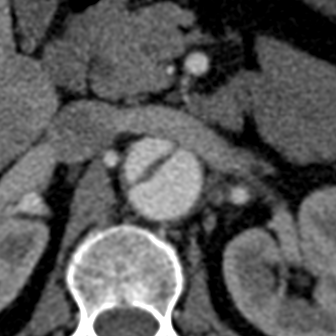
CT angiogram of the aorta, axial slice.
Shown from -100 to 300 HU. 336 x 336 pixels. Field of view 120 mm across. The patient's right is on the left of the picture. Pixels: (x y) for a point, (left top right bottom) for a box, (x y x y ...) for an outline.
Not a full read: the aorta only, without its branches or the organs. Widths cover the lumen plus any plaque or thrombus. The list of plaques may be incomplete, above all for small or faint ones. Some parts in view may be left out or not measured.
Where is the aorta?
(125 138 201 220).
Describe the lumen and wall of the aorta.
True lumen: outline (145 138 169 138 173 148 155 158 140 177 129 182 125 176 125 164 131 146), on the right anterior side. False lumen: outline (182 146 193 154 201 171 201 189 197 197 188 210 176 218 156 220 142 214 129 199 131 187 150 180), along the left posterior wall, about 180 HU.
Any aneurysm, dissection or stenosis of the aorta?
Dissected, with a true and a false lumen.
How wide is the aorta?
30 x 27 mm.